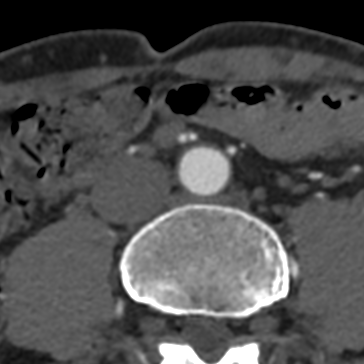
Transverse CT angiography image through the abdomen.
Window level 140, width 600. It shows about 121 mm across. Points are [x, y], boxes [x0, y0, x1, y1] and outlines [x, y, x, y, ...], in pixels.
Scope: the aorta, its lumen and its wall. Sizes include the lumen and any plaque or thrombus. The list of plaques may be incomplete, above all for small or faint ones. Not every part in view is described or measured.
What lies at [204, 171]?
Patent lumen of the abdominal aorta.
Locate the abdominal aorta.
Outline [194, 148, 216, 150, 228, 162, 228, 176, 213, 193, 195, 193, 180, 178, 180, 162].
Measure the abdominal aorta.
About 16 mm across.
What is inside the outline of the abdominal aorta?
Patent lumen: near 280 HU.
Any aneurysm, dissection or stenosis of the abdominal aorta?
Normal.